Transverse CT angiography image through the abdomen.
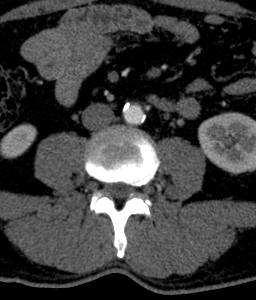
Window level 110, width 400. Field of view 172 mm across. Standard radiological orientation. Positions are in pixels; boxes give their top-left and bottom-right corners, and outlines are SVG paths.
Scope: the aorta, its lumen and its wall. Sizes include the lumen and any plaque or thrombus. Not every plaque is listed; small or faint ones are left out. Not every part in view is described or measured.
Findings:
Abdominal aorta x1=122 y1=101 x2=146 y2=125: not aneurysmal, dissected or narrowed, diameter about 17 mm. Lumen: outline M131 105L138 106L142 111L140 115L141 118L137 120V123L128 122L124 116V112H127Z. Calcified plaque: (x=127, y=105), on the right anterior side; (x=143, y=117), on the left posterior side.
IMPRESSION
No aneurysm, dissection or stenosis here. Atherosclerosis, with aortic wall calcification.